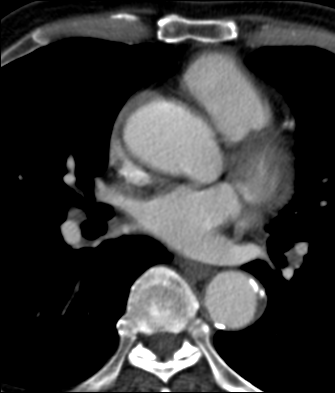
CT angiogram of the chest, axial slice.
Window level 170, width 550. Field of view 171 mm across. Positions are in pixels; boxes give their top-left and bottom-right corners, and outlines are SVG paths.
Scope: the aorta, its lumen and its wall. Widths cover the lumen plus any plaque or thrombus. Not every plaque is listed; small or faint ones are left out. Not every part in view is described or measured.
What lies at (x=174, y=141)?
Contrast-filled lumen of the proximal ascending aorta.
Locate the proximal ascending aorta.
Outline M157 100L184 106L194 117L199 118L213 134L219 164L212 180L200 181L184 172H170L152 165L136 155L124 140V129L131 115L139 107Z.
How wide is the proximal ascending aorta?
About 34 mm wide, cut at a slant.
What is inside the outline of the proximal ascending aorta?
Contrast-filled lumen: about 280 HU.
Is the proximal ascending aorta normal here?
No aneurysm, dissection or stenosis.
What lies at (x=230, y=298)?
Contrast-filled lumen of the descending thoracic aorta.
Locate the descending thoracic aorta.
Outline M226 271H237L250 276L262 289V295L256 300L253 316L245 324L219 329L215 327L208 309L204 305V298L207 287L215 276Z.
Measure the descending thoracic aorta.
Diameter about 29 mm.
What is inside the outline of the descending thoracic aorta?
Contrast-filled lumen: near 260 HU. Wall calcification: (x=220, y=326), along the right posterior wall; (x=252, y=282), on the left anterior side.
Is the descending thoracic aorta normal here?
No aneurysm, dissection or stenosis.